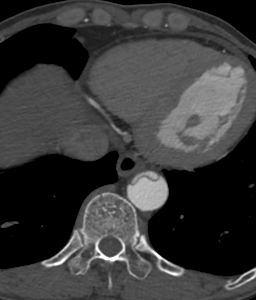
Transverse CT angiogram image through the aorta.
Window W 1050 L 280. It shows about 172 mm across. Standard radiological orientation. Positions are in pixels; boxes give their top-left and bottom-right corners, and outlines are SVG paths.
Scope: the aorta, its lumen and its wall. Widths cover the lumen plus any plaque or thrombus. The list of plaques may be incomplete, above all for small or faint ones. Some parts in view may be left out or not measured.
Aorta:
Aorta outline M143 172H153L160 176L167 187V194L163 203L150 210H143L137 207L129 199L127 193V187L133 179Z: dissected, with a true and a false lumen, measuring 27 by 26 mm. True lumen: (x=152, y=175), on the anterior side, about 410 HU. False lumen: (x=147, y=194), near 490 HU.
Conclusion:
Dissection of the aorta.